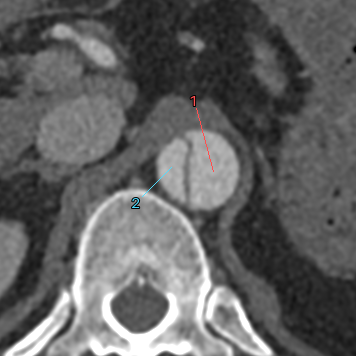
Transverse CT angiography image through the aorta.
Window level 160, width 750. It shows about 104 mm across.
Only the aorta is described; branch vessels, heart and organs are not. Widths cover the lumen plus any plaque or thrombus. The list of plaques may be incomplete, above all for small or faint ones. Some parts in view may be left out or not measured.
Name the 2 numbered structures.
1. False lumen of the aorta.
2. True lumen of the aorta.
Dissection of the aorta.